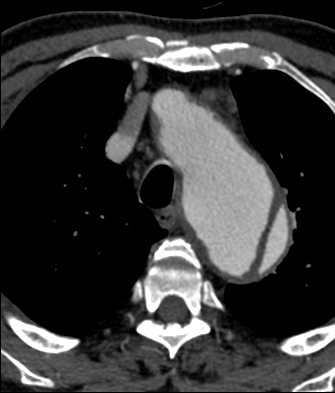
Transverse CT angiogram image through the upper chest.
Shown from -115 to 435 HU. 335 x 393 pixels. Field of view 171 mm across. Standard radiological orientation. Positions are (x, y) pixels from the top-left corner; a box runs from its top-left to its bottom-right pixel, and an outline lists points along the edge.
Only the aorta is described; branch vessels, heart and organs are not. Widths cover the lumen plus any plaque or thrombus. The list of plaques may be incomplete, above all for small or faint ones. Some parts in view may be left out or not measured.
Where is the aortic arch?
Outline (165, 89) (178, 90) (189, 102) (208, 111) (264, 168) (273, 190) (271, 200) (285, 210) (287, 220) (285, 247) (265, 270) (251, 268) (240, 275) (221, 270) (187, 220) (182, 205) (183, 173) (165, 152) (161, 122) (153, 110) (155, 95).
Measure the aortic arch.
Seen along its length, about 45 mm in width.
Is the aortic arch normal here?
Partly dissected.
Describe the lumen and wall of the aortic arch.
True lumen: about 240 HU. False lumen: outline (279, 210) (285, 211) (287, 232) (276, 230) (275, 233) (283, 238) (279, 241) (285, 241) (286, 244) (282, 252) (278, 249) (274, 250) (279, 256) (264, 270) (261, 265) (263, 261) (267, 262) (267, 259) (263, 257) (266, 253) (267, 239) (271, 230) (276, 230) (272, 225), near 270 HU.